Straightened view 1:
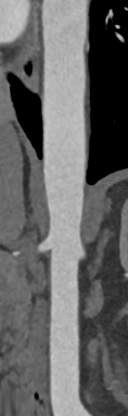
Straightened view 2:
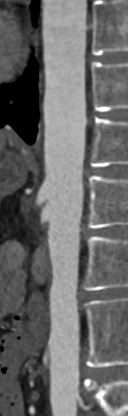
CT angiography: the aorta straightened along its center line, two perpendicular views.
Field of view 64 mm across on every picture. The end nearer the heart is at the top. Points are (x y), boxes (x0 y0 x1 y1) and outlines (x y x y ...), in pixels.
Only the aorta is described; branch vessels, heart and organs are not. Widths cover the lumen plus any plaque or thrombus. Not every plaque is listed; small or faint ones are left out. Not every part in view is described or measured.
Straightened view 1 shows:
Aorta from the descending thoracic part to the abdominal part: (43 0 85 415)
- finding: no aneurysm, dissection or stenosis
- size: up to about 21 mm wide on this picture
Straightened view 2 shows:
Aorta from the descending thoracic part to the abdominal part: (42 0 86 415)
- finding: single lumen, without aneurysm or stenosis
- size: up to about 20 mm wide on this picture
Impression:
No aneurysm, dissection or stenosis here.